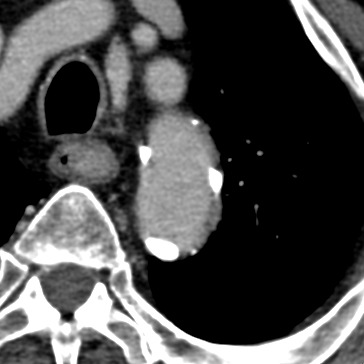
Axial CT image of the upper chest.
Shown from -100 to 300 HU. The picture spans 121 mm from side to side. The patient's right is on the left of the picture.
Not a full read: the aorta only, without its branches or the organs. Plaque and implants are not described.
In view: aortic arch.
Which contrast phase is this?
Venous phase. Attenuation in the aorta is near 150 HU.